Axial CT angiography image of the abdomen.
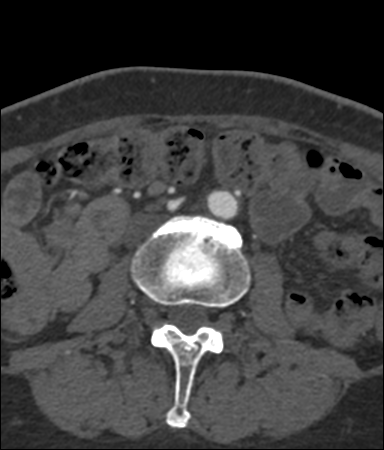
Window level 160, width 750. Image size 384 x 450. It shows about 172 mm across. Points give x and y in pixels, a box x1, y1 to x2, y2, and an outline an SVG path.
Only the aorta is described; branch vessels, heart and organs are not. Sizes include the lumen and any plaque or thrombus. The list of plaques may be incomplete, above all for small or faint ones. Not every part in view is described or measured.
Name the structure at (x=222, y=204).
Contrast-filled lumen of the abdominal aorta.
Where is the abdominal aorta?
x1=210 y1=192 x2=234 y2=215.
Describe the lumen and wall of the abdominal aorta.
Contrast-filled lumen: about 310 HU.
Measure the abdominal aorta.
Measuring 12 by 11 mm.
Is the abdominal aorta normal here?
No aneurysm, dissection or stenosis.